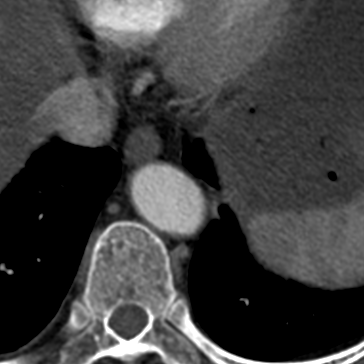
Transverse CT angiogram image through the aorta.
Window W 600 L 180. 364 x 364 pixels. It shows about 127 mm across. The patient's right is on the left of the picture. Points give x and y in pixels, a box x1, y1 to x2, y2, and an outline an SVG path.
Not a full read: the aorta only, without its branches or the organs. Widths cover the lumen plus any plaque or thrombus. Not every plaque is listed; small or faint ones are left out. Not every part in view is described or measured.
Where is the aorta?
x1=134 y1=165 x2=217 y2=235.
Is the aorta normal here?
No aneurysm, dissection or stenosis.
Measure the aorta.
Short axis about 24 mm (oblique cut).
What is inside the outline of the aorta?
Patent lumen: outline M148 165H168L192 181L199 190L201 218L194 231L180 233L160 229L139 212L134 201V177Z. Non-calcified plaque or thrombus: outline M184 169L205 175L217 193V212L201 231L196 230L202 218L200 190L183 173Z, on the left side.